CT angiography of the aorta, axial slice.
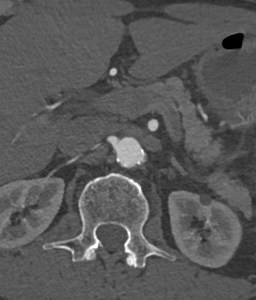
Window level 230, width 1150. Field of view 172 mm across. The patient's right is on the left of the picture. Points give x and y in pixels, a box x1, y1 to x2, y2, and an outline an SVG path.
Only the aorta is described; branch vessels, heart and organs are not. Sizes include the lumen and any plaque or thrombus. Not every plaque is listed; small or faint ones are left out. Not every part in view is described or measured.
Findings:
Aorta x1=109 y1=136 x2=146 y2=168: single lumen, without aneurysm or stenosis, about 20 mm wide, cut at a slant. Contrast-filled lumen: about 460 HU. Calcified plaque: (x=142, y=151), along the left wall.
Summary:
No aneurysm, dissection or stenosis here. Calcified plaque.